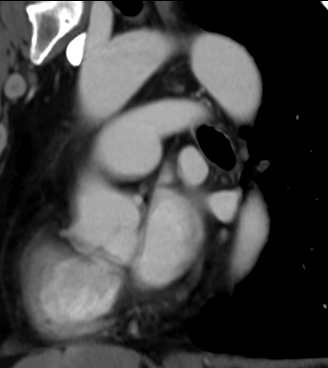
Oblique sagittal (candy-cane) CT angiography reformat of the thoracic aorta.
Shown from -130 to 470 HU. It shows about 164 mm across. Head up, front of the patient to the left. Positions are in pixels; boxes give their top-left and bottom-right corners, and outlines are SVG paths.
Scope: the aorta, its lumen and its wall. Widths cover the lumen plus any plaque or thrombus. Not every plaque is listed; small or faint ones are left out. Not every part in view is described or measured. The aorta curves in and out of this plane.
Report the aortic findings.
Proximal ascending aorta: x1=78 y1=185 x2=138 y2=234
- finding: normal
- size: only partly in this plane
Aorta from the ascending part to the arch: x1=80 y1=32 x2=168 y2=116
- finding: no aneurysm, dissection or stenosis
- size: greatest width here about 29 mm
Aorta from the arch to the descending thoracic part: x1=193 y1=35 x2=255 y2=114
- finding: unremarkable
- size: up to about 24 mm wide on this picture